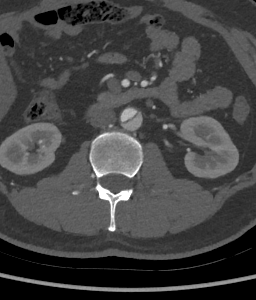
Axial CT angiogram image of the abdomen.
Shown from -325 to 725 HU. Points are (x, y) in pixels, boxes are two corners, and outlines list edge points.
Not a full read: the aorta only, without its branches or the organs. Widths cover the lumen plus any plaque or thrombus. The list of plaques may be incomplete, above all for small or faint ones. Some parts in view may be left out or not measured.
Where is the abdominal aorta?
Outline (128, 108) (132, 108) (139, 112) (141, 118) (140, 124) (134, 129) (125, 128) (121, 120) (123, 111).
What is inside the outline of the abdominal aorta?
True lumen: (128, 113), along the right anterior wall. False lumen: (135, 123), along the left posterior wall, about 260 HU.
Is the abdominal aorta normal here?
Dissection.